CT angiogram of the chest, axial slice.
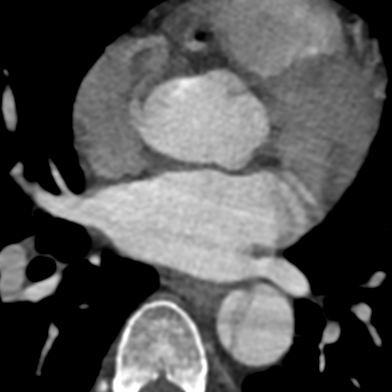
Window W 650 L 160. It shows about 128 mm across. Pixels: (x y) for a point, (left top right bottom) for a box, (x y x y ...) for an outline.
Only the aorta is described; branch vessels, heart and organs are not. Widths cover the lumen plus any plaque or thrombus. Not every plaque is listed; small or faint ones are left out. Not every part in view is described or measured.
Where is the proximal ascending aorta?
(136 71 268 166).
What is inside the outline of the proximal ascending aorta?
Patent lumen: near 290 HU.
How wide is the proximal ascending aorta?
Short axis about 30 mm (oblique cut).
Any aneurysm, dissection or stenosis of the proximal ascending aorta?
Single lumen, without aneurysm or stenosis.
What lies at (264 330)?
False lumen of the descending thoracic aorta.
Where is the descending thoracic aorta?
(219 285 290 364).
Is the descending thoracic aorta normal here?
Dissected, with a true and a false lumen.
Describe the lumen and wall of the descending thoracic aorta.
True lumen: (231 305), on the right side. False lumen: outline (257 285 267 285 286 300 290 308 290 343 273 360 248 364 232 352 236 337 232 329 244 317 240 310 242 294 252 294), near 280 HU.
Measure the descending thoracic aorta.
26 x 24 mm.
The ascending aorta is spared here and on the rest of the scan: Stanford type B.